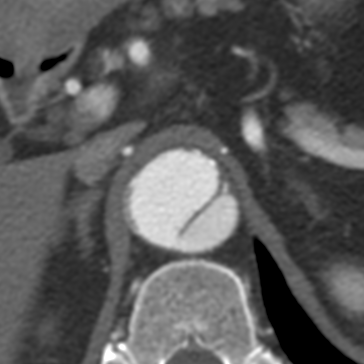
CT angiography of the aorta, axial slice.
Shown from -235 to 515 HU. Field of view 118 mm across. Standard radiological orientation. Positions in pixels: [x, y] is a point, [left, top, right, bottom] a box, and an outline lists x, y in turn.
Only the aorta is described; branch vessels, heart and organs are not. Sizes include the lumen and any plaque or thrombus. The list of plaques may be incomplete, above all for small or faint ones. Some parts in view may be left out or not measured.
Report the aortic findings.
Aorta: [128, 148, 238, 252]
- finding: dissection, with two lumens
- size: diameter about 35 mm
- true lumen: [212, 227], along the left posterior wall
- false lumen: [178, 182], on the right anterior side, about 390 HU